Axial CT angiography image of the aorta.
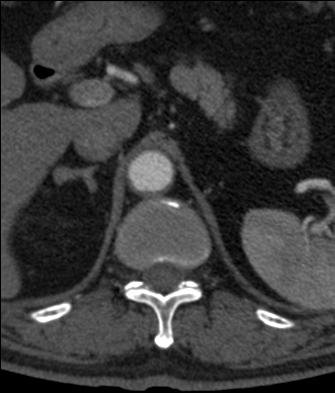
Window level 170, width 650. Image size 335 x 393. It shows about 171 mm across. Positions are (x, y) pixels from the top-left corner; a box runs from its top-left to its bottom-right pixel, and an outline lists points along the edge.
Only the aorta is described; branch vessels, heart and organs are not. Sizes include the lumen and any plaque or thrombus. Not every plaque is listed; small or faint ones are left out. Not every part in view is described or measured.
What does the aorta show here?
Aorta (127, 148)-(175, 195): single lumen, without aneurysm or stenosis, measuring 25 by 24 mm. Contrast-filled lumen: (150, 171). Non-calcified wall material: (151, 193), along the posterior wall.